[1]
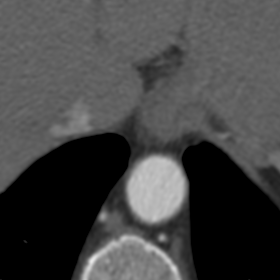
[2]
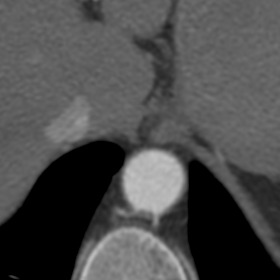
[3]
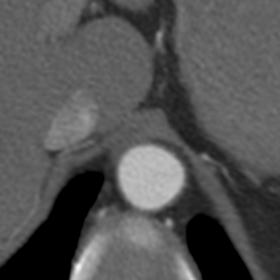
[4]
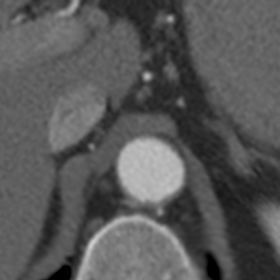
Consecutive axial CT angiography images running from head to feet.
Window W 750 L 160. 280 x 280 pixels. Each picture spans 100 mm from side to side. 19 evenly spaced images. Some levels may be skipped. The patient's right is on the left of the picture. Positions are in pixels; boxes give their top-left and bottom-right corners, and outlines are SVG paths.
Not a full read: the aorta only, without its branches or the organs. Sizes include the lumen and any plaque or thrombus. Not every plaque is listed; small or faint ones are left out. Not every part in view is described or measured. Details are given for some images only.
Image 2. Aorta outline M149 150L168 154L181 167V187L177 196L160 213L137 209L124 188L126 167L141 152Z: no aneurysm, dissection or stenosis, measuring 22 by 21 mm.
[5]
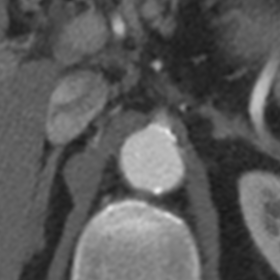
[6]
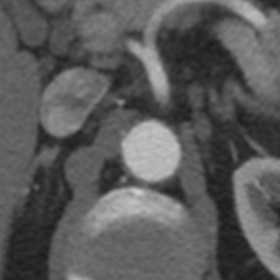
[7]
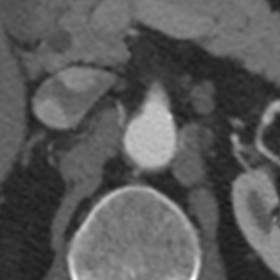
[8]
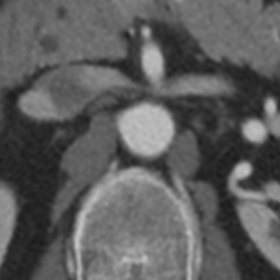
Image 8. Abdominal aorta outline M140 105L160 107L172 123L170 140L155 155L134 151L122 138L118 126V119L126 111Z: single lumen, without aneurysm or stenosis, about 19 mm across.
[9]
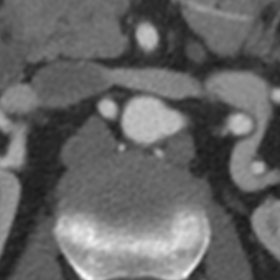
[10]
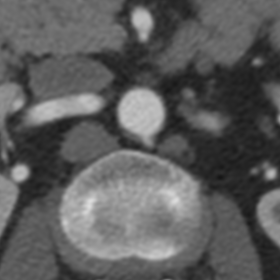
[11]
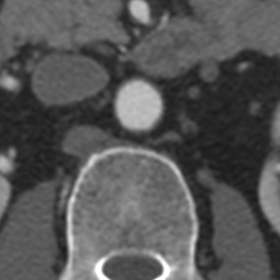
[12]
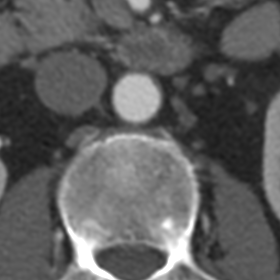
Image 12. Abdominal aorta outline M127 75H145L159 93L157 108L145 119H126L115 106V87Z: single lumen, without aneurysm or stenosis, 17 x 16 mm.
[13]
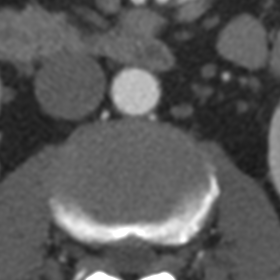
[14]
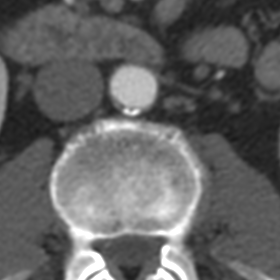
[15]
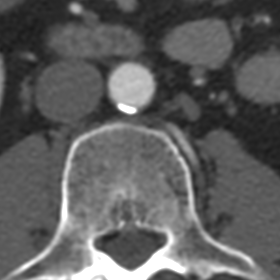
Image 15. Abdominal aorta outline M122 64L142 66L153 81L149 99L136 114L121 112L109 89L111 76Z: single lumen, without aneurysm or stenosis, measuring 18 by 15 mm. Calcified plaque: (x=127, y=109), along the posterior wall.
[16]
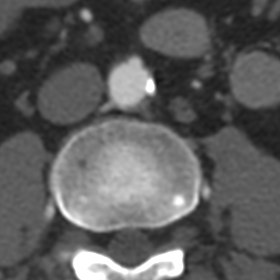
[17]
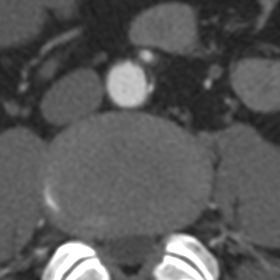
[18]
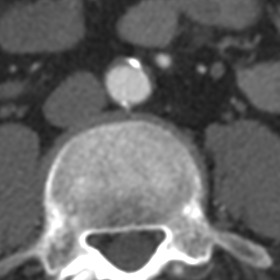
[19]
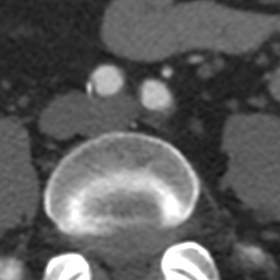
Image 17. Abdominal aorta outline M124 64L138 66L151 85V93L136 104H119L107 89L111 70Z: no aneurysm, dissection or stenosis, about 15 mm across.
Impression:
No aneurysm, dissection or stenosis on these images. Atherosclerosis, with aortic wall calcification.